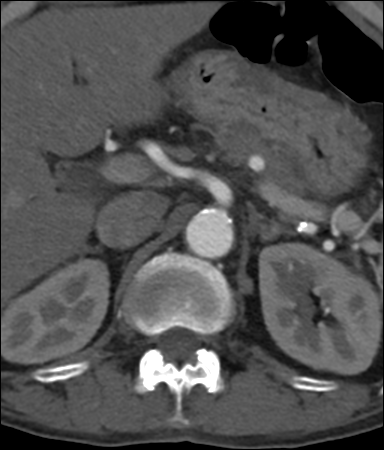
CT angiography of the aorta, axial slice.
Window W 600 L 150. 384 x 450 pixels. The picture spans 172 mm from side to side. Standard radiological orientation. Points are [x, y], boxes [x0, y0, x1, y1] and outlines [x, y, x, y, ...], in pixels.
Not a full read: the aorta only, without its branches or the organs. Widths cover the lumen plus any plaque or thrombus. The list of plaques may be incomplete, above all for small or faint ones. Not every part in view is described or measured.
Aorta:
Aorta [188, 213, 231, 255]: no aneurysm, dissection or stenosis, diameter about 20 mm.
Conclusion:
No aneurysm, dissection or stenosis here.